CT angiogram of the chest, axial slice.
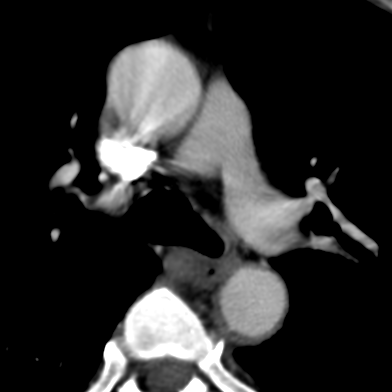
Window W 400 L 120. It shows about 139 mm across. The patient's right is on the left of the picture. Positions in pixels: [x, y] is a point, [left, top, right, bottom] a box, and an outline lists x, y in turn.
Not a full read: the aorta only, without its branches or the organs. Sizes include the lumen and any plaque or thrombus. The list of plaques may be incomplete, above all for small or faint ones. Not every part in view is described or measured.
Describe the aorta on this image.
Ascending aorta outline [145, 42, 165, 42, 182, 53, 193, 66, 201, 87, 201, 98, 191, 118, 174, 133, 162, 133, 157, 137, 134, 135, 122, 125, 121, 118, 109, 104, 111, 67, 127, 47]: not aneurysmal, dissected or narrowed, measuring 34 by 33 mm. Lumen: about 210 HU.
Descending thoracic aorta outline [240, 268, 267, 270, 284, 289, 280, 327, 257, 342, 238, 342, 215, 323, 217, 287, 228, 274]: single lumen, without aneurysm or stenosis, about 26 mm across. Lumen: outline [240, 268, 266, 270, 284, 290, 284, 308, 280, 317, 260, 335, 231, 329, 222, 311, 222, 290], about 180 HU. Non-calcified wall material: outline [217, 293, 221, 296, 221, 311, 229, 329, 247, 336, 258, 336, 259, 341, 238, 342, 215, 323], on the right posterior side, about 50 HU.